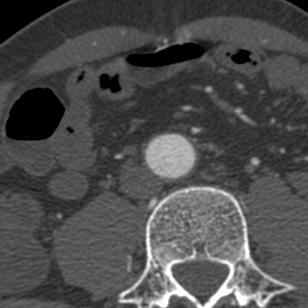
CT angiogram of the abdomen, axial slice.
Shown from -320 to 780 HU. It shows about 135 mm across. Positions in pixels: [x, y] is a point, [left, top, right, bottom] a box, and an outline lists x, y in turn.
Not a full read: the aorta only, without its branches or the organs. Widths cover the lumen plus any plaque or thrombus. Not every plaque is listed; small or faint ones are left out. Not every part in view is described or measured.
Aorta:
Abdominal aorta outline [165, 135, 182, 136, 193, 149, 192, 165, 177, 177, 157, 174, 147, 163, 147, 148, 150, 142]: no aneurysm, dissection or stenosis, diameter about 20 mm.
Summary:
No aneurysm, dissection or stenosis here.